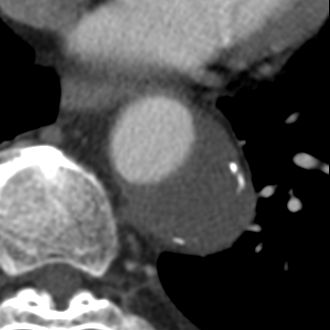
Axial CT angiography image of the chest.
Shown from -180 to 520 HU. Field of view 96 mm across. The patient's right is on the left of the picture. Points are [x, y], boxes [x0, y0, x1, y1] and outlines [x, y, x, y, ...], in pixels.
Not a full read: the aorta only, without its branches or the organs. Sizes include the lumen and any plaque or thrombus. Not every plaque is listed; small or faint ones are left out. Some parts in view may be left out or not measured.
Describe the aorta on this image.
Descending aorta outline [156, 93, 184, 98, 213, 116, 246, 165, 253, 181, 253, 216, 244, 232, 223, 246, 186, 249, 156, 235, 146, 228, 118, 181, 109, 152, 116, 121, 133, 100]: dissected segment, measuring 51 by 35 mm. True lumen: [152, 138], on the right anterior side, near 290 HU. Non-calcified wall material: outline [192, 104, 213, 116, 228, 133, 253, 181, 253, 216, 244, 232, 213, 249, 198, 249, 197, 239, 193, 241, 194, 249, 186, 249, 148, 230, 120, 183, 158, 183, 190, 156, 196, 138, 189, 109], along the left posterior wall.